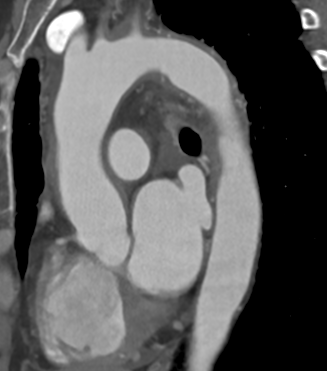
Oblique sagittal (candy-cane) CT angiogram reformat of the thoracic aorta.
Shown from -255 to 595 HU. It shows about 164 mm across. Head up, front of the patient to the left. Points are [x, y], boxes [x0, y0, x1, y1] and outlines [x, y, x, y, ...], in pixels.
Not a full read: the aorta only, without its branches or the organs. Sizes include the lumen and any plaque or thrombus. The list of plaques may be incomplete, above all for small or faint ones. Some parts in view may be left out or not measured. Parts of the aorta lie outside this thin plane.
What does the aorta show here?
Aorta from the ascending part to the descending thoracic part [54, 26, 258, 370]: no aneurysm, dissection or stenosis, up to about 32 mm wide on this picture. Non-calcified plaque or thrombus: [121, 32]; [209, 113]; [236, 110].